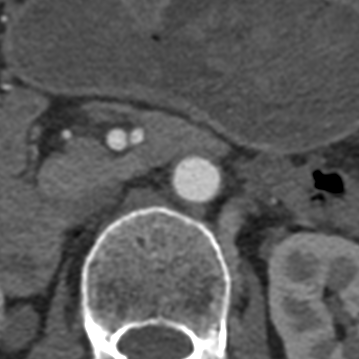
Axial CT angiography image of the abdomen.
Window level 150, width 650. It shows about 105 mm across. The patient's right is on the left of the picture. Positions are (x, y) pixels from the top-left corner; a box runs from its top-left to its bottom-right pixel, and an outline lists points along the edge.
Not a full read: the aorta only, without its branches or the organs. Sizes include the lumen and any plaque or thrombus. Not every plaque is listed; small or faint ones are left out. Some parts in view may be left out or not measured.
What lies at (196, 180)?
Lumen of the abdominal aorta.
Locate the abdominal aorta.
(176, 161)-(216, 199).
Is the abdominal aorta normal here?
No aneurysm, dissection or stenosis.
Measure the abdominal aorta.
Measuring 12 by 11 mm.
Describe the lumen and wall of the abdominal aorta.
Lumen: near 310 HU.